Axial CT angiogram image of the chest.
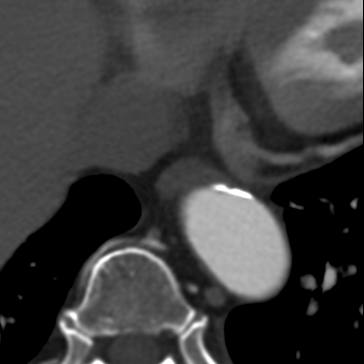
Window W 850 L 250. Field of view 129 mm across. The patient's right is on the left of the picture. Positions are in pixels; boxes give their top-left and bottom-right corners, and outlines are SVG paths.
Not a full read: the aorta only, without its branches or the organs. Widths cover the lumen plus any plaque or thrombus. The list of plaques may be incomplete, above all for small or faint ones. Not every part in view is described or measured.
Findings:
Descending aorta outline M215 183L247 190L268 209L282 232L287 267L282 281L268 295L245 297L230 291L209 270L186 236L184 200L194 190Z: no aneurysm, dissection or stenosis, short axis about 30 mm (oblique cut). Wall calcification: (x=243, y=194), on the anterior side.
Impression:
No aneurysm, dissection or stenosis here. Atherosclerosis, with aortic wall calcification.